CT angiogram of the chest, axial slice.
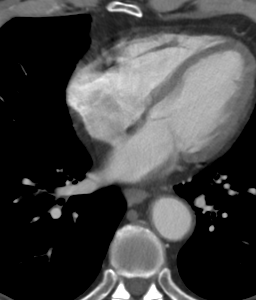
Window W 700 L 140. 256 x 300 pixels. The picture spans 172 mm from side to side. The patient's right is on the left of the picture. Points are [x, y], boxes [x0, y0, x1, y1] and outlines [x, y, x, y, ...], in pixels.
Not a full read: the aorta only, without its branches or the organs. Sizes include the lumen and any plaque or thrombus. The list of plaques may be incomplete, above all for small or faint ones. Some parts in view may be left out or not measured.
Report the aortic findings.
Descending thoracic aorta [148, 194, 190, 239]: not aneurysmal, dissected or narrowed, about 30 mm across. Lumen: near 270 HU. Non-calcified plaque or thrombus: [181, 199], along the left anterior wall, near 0 HU.